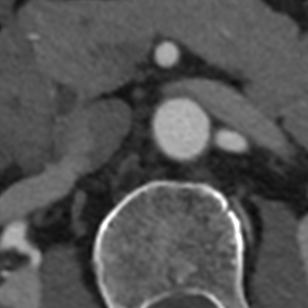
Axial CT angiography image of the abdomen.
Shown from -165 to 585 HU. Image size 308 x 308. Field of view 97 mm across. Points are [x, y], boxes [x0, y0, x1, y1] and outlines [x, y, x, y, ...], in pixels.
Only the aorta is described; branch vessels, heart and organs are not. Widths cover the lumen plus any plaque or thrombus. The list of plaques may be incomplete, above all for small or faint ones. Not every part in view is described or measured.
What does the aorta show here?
Abdominal aorta: outline [174, 100, 188, 100, 206, 118, 206, 137, 188, 155, 169, 153, 156, 131, 158, 113]
- finding: not aneurysmal, dissected or narrowed
- size: diameter about 17 mm
- patent lumen: near 340 HU